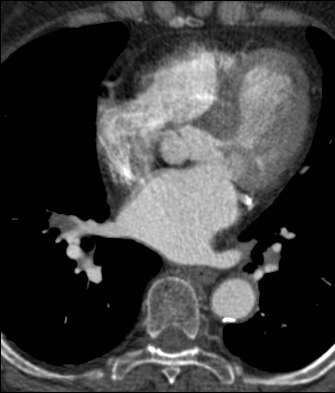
CT angiogram of the chest, axial slice.
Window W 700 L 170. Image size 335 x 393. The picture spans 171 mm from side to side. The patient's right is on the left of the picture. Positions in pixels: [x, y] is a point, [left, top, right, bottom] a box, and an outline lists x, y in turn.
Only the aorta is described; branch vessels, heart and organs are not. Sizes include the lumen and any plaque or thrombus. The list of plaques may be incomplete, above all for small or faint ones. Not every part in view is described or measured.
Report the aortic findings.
Descending thoracic aorta outline [233, 275, 244, 275, 253, 282, 257, 292, 257, 303, 252, 313, 244, 319, 224, 321, 215, 315, 214, 295]: single lumen, without aneurysm or stenosis, measuring 26 by 21 mm. Patent lumen: outline [236, 279, 247, 283, 251, 289, 253, 295, 251, 309, 244, 316, 240, 312, 229, 313, 228, 311, 218, 314, 214, 308, 215, 292, 224, 283], near 300 HU. Non-calcified plaque or thrombus: outline [233, 275, 244, 275, 249, 278, 256, 287, 257, 295, 254, 296, 247, 282, 239, 278, 232, 279], on the left anterior side. Calcified plaque: [226, 319], on the posterior side.